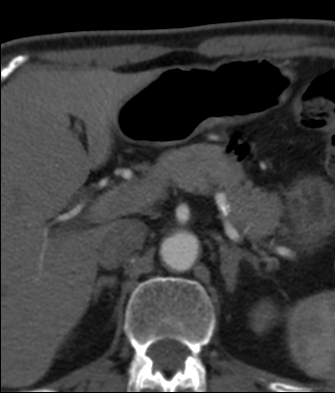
Transverse CT angiography image through the aorta.
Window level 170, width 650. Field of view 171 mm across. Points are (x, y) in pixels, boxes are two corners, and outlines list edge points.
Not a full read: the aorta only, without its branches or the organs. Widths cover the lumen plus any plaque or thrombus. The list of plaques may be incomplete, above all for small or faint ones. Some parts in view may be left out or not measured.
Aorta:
Aorta (161, 232)-(197, 270): not aneurysmal, dissected or narrowed, diameter about 20 mm.
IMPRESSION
No aneurysm, dissection or stenosis here.